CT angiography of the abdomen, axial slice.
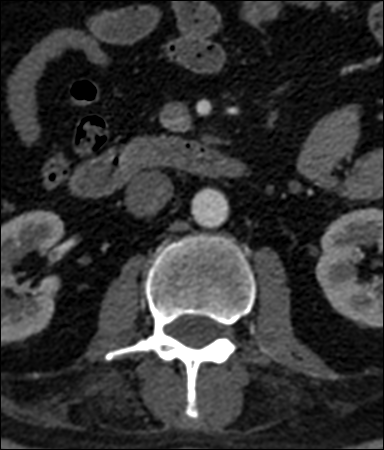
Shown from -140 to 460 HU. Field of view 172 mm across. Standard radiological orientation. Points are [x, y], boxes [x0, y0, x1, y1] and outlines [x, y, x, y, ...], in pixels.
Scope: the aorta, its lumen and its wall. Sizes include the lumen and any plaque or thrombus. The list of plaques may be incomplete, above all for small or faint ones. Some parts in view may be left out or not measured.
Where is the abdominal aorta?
[194, 191, 225, 225].
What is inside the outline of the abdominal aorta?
Patent lumen: near 240 HU.
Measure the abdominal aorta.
About 15 mm across.
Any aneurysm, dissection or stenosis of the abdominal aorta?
Unremarkable.